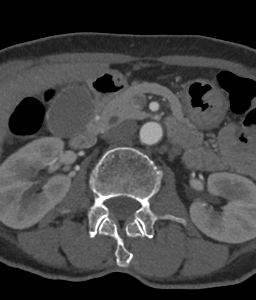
CT angiography of the abdomen, axial slice.
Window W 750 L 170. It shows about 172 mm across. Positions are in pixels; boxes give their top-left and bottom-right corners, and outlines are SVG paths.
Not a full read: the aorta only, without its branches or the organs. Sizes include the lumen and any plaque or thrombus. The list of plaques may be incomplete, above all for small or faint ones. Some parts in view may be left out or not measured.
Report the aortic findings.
[{"segment": "abdominal aorta", "location": "outline M147 122H157L162 128L161 138L153 144H146L140 141V128Z", "finding": "not aneurysmal, dissected or narrowed", "size": "diameter about 16 mm"}]